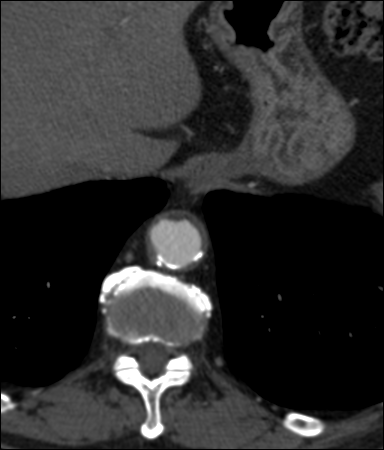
Transverse CT angiogram image through the aorta.
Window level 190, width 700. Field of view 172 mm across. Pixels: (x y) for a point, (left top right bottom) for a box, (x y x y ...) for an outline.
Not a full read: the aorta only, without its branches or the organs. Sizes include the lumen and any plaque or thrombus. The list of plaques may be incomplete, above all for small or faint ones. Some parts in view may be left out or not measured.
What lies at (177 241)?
Patent lumen of the aorta.
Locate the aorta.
(149 213 206 269).
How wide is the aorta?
26 x 26 mm.
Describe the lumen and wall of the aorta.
Patent lumen: (177 241), 60% of the cross-section, near 280 HU. Wall thickening: (153 248), on the right side; (176 217), on the anterior side; (197 225), on the left side. Calcified plaque: (172 266), on the right posterior side; (199 255), along the left posterior wall.
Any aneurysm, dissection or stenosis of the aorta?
Non-enhancing thickening of the wall.